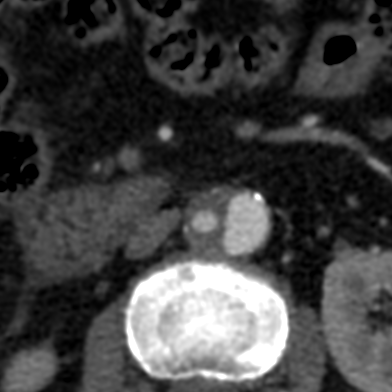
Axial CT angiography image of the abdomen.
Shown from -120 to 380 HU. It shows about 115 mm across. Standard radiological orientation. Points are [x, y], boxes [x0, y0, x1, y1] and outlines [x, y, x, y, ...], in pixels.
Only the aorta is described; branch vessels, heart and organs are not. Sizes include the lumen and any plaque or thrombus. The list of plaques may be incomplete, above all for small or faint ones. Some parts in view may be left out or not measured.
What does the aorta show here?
Abdominal aorta: outline [211, 190, 257, 193, 266, 202, 266, 232, 252, 251, 208, 255, 190, 244, 185, 232, 187, 212, 199, 195]
- finding: dissection
- size: measuring 25 by 19 mm
- true lumen: outline [242, 194, 266, 211, 266, 232, 252, 251, 227, 253, 224, 220, 231, 200], along the left wall
- false lumen: [204, 221], on the right side, near 190 HU
- non-calcified wall material: [211, 241], along the right posterior wall, near 40 HU
- wall calcification: [257, 196], along the left anterior wall